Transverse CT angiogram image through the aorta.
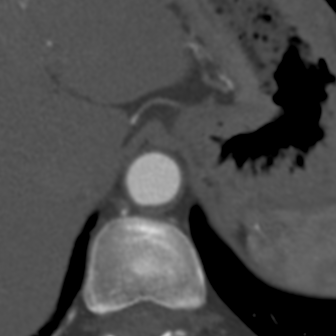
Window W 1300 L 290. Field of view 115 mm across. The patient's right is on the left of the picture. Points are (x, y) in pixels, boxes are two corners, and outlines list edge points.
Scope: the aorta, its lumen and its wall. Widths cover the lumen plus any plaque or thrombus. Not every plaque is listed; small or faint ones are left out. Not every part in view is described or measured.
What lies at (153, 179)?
Lumen of the aorta.
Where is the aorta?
Outline (143, 153) (167, 155) (179, 169) (181, 193) (177, 201) (165, 209) (140, 205) (127, 190) (127, 170).
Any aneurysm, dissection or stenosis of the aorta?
Single lumen, without aneurysm or stenosis.
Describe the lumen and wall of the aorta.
Lumen: near 500 HU.
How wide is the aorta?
Diameter about 20 mm.